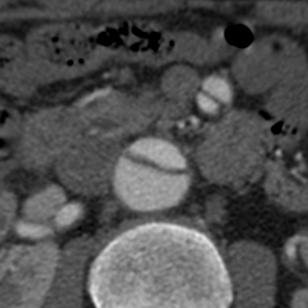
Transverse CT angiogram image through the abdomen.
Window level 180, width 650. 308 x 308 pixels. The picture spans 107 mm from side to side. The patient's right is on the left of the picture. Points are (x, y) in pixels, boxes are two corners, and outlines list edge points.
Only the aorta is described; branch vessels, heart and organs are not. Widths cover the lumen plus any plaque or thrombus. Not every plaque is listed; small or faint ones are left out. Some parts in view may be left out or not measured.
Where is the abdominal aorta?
(115, 140)-(185, 208).
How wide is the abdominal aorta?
25 x 24 mm.
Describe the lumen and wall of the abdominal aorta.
True lumen: (162, 153), on the anterior side. False lumen: (144, 188), on the posterior side, about 250 HU.
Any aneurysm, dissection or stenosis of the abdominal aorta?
Dissection.